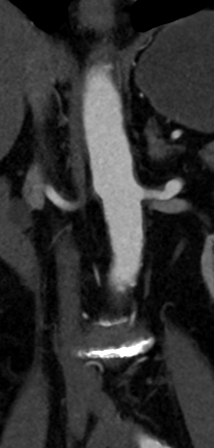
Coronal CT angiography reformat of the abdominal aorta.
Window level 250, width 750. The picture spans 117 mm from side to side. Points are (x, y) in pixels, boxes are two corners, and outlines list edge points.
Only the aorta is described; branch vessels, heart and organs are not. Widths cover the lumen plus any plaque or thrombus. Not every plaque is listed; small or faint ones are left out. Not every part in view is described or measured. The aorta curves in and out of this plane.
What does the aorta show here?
Aorta from the diaphragm to the abdominal part outline (100, 42) (113, 45) (119, 63) (112, 73) (119, 77) (121, 126) (134, 180) (142, 188) (145, 237) (141, 264) (133, 281) (124, 284) (130, 290) (110, 289) (116, 286) (109, 224) (94, 190) (81, 125) (86, 92) (81, 83) (98, 65) (87, 63): single lumen, without aneurysm or stenosis, cut off-center by this plane. Non-calcified plaque or thrombus: outline (100, 42) (108, 42) (113, 46) (116, 64) (112, 73) (119, 77) (119, 90) (115, 89) (108, 73) (110, 68) (108, 63) (99, 66) (97, 63) (88, 62) (90, 54) (96, 50) (96, 46).